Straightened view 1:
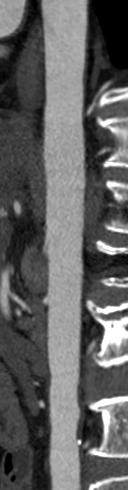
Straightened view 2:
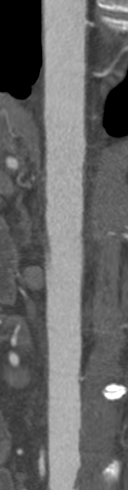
Straightened (curved planar) CT angiogram reformats of the aorta in two planes at right angles.
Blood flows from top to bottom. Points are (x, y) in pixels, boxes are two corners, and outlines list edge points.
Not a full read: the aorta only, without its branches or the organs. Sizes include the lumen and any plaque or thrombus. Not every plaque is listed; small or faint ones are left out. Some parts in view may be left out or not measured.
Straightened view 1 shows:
Aorta from the descending thoracic part to the abdominal part outline (42, 0) (85, 0) (86, 4) (80, 121) (83, 260) (75, 388) (77, 406) (84, 414) (80, 432) (75, 434) (80, 443) (78, 489) (52, 489) (50, 463) (50, 308) (44, 302) (50, 284) (44, 157) (47, 60): no aneurysm, dissection or stenosis. Non-calcified plaque or thrombus: outline (80, 409) (84, 414) (80, 432) (77, 433) (76, 423).
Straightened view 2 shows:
Aorta from the descending thoracic part to the abdominal part outline (44, 0) (84, 0) (87, 22) (83, 27) (82, 56) (84, 147) (80, 182) (80, 353) (76, 375) (79, 466) (72, 484) (74, 489) (51, 489) (49, 483) (50, 352) (45, 243) (51, 240) (46, 212): single lumen, without aneurysm or stenosis. Non-calcified plaque or thrombus: (47, 247).
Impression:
No aneurysm, dissection or stenosis here. Atherosclerosis, with non-calcified plaque or thrombus.